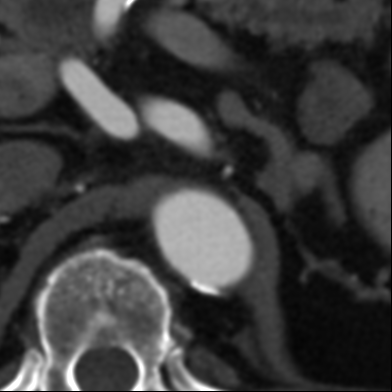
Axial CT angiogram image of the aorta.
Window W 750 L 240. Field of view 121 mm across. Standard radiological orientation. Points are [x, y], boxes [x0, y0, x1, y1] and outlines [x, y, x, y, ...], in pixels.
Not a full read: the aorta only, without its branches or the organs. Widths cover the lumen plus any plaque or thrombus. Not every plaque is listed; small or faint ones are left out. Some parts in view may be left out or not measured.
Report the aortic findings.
[{"segment": "aorta", "location": "outline [180, 189, 209, 191, 224, 200, 240, 216, 253, 244, 248, 272, 217, 294, 193, 287, 163, 257, 156, 241, 152, 211, 163, 195]", "finding": "mildly dilated", "size": "short axis about 26 mm (oblique cut)", "patent lumen": "near 380 HU", "wall calcification": "[203, 288], along the posterior wall"}]